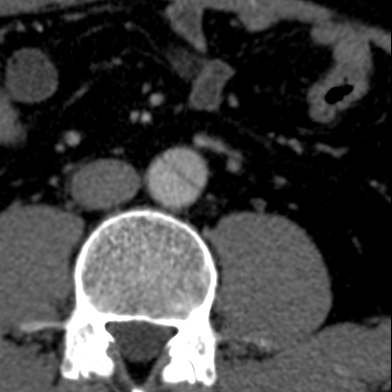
Transverse CT angiography image through the abdomen.
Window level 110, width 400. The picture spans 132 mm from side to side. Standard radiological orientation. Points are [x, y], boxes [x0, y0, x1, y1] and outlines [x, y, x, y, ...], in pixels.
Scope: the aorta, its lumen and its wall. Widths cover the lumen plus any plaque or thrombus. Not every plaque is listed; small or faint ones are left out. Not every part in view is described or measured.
FINDINGS
Abdominal aorta [149, 149, 204, 204]: dissection, with two lumens, 20 x 17 mm. True lumen: outline [175, 150, 189, 151, 198, 158, 204, 172, 201, 184, 181, 172, 174, 162, 165, 160, 164, 155], along the left anterior wall. False lumen: outline [157, 162, 169, 167, 185, 185, 195, 187, 196, 194, 182, 204, 164, 204, 149, 185, 149, 170], along the right posterior wall, about 150 HU.
Summary:
Dissection of the abdominal aorta.